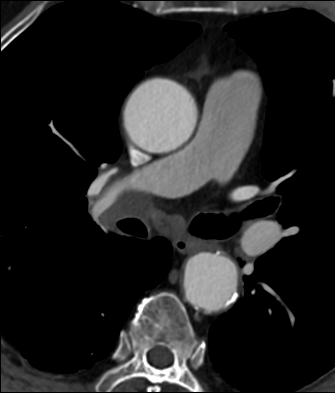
CT angiography of the chest, axial slice.
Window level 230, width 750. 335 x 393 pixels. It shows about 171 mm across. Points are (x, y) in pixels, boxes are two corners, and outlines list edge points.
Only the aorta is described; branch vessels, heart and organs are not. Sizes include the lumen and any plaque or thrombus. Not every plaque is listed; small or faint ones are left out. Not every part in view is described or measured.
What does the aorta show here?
Proximal ascending aorta: (124, 79)-(195, 151)
- finding: borderline calibre; not dissected or narrowed
- size: about 37 mm across
Descending aorta: (185, 249)-(236, 312)
- finding: no aneurysm, dissection or stenosis
- size: about 29 mm across
- lumen: near 350 HU
- calcified plaque: (228, 303), along the left posterior wall; (234, 296), on the left posterior side